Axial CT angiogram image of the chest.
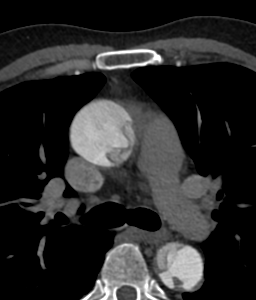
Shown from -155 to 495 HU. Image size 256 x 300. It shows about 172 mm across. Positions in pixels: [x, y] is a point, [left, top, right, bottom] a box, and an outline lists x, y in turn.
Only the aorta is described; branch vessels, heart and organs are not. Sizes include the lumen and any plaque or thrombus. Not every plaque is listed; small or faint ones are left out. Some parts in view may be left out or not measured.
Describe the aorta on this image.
Ascending aorta [71, 102, 133, 165]: dissection, 43 x 42 mm. True lumen: [124, 155], on the left posterior side; [129, 132], on the left side. False lumen: [95, 130], near 290 HU.
Descending aorta [154, 243, 202, 289]: dissection, with two lumens, 34 x 31 mm. True lumen: outline [169, 243, 178, 244, 175, 249, 166, 252, 175, 254, 165, 260, 164, 268, 160, 268, 157, 262, 158, 251], on the right anterior side. False lumen: [187, 267], about 340 HU. Non-calcified plaque or thrombus: outline [155, 257, 158, 267, 164, 270, 157, 275, 154, 270], on the right side; outline [173, 277, 177, 278, 182, 283, 178, 286, 181, 287, 181, 289, 174, 288], on the posterior side.
The ascending aorta is involved: Stanford type A.